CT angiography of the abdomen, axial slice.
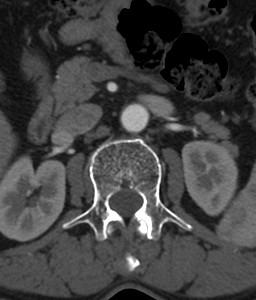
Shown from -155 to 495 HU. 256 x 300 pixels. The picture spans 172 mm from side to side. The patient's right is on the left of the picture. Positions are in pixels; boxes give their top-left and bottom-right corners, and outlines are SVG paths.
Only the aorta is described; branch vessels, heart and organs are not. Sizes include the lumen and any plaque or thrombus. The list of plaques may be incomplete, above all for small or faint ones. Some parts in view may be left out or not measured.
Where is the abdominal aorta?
x1=122 y1=105 x2=147 y2=130.
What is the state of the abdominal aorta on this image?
Not aneurysmal, dissected or narrowed.
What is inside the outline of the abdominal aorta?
Contrast-filled lumen: about 290 HU.
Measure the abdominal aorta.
About 17 mm across.